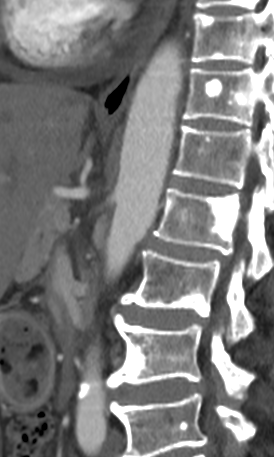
Sagittal CT angiogram reformat of the abdominal aorta.
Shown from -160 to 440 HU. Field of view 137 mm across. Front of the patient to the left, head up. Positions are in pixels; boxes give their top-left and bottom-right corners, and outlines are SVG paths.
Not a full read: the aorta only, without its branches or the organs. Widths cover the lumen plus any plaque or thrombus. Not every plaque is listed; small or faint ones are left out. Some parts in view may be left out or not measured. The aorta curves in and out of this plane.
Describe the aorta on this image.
Aorta from the diaphragm to the abdominal part: outline M165 49H175L182 62L178 65L181 88L170 125L172 135L157 208L145 233L134 242L124 262L110 268L108 240L118 205L115 194L127 124L138 86L155 57Z
- finding: no aneurysm, dissection or stenosis
- size: up to about 23 mm wide on this picture
Abdominal aorta: x1=77 y1=374 x2=105 y2=440
- finding: no aneurysm, dissection or stenosis
- size: cut off-center by this plane
- calcified plaque: (x=84, y=388)